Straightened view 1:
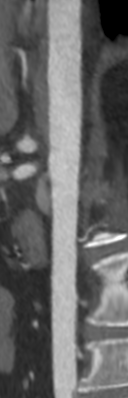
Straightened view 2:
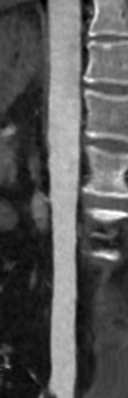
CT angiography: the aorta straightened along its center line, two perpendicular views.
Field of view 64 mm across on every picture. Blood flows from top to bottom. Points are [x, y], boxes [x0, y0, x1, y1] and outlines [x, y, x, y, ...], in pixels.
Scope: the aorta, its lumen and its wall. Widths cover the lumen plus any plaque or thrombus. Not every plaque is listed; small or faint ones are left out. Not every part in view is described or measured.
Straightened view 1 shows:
Aorta from the diaphragm to the abdominal part outline [49, 0, 79, 0, 80, 137, 76, 179, 78, 191, 74, 241, 76, 255, 73, 276, 76, 383, 71, 397, 56, 397, 54, 388, 52, 308, 54, 216, 48, 159, 51, 147, 48, 83]: unremarkable, up to about 16 mm wide on this picture.
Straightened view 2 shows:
Aorta from the diaphragm to the abdominal part outline [50, 0, 78, 0, 79, 6, 77, 84, 80, 106, 78, 177, 74, 210, 75, 296, 72, 397, 57, 397, 49, 387, 53, 369, 51, 332, 55, 274, 53, 205, 50, 199, 52, 181, 48, 139, 51, 77]: unremarkable, up to about 16 mm wide on this picture.
Impression:
Normal aorta here.